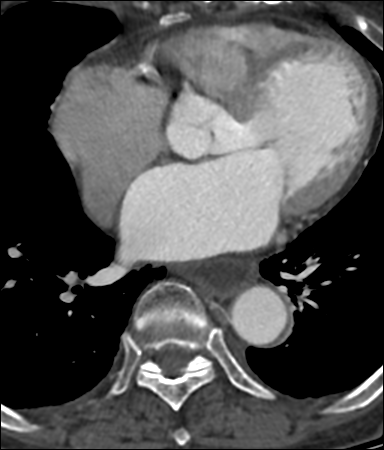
Axial CT angiogram image of the chest.
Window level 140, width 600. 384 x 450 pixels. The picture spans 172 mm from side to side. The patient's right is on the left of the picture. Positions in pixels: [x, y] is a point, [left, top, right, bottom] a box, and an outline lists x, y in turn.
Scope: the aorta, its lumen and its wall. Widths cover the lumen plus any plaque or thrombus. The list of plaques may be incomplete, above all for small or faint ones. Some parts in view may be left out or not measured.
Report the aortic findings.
Descending aorta [233, 288, 290, 345]: no aneurysm, dissection or stenosis, diameter about 26 mm. Patent lumen: about 260 HU. Non-calcified plaque or thrombus: outline [287, 321, 290, 321, 288, 332, 278, 342, 273, 342], on the left posterior side.